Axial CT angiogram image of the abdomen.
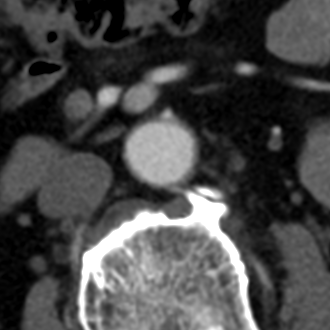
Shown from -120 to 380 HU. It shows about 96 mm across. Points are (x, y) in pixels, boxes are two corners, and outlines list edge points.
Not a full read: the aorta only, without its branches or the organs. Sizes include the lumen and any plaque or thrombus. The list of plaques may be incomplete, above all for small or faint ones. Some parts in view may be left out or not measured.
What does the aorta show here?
[{"segment": "abdominal aorta", "location": "(127, 123)-(190, 182)", "finding": "single lumen, without aneurysm or stenosis", "size": "about 18 mm across", "contrast-filled lumen": "near 230 HU"}]